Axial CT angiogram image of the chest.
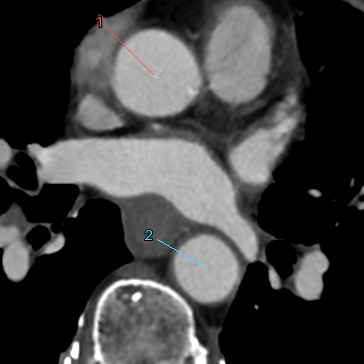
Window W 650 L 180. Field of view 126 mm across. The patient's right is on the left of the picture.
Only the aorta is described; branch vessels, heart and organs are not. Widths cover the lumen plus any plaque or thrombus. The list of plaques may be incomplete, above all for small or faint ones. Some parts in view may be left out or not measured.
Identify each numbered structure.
1. Lumen of the ascending aorta.
2. Lumen of the descending thoracic aorta.
No aneurysm, dissection or stenosis here.